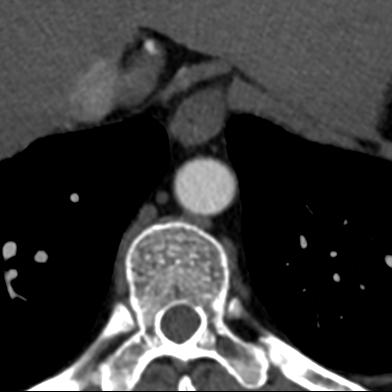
Transverse CT angiography image through the chest.
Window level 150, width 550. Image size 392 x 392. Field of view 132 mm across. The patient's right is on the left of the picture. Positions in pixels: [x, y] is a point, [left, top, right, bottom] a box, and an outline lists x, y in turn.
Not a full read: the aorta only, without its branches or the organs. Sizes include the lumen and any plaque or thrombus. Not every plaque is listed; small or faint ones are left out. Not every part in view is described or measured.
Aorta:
Descending aorta outline [194, 162, 213, 162, 223, 168, 231, 180, 229, 198, 217, 210, 192, 210, 178, 194, 178, 178]: unremarkable, diameter about 18 mm. Patent lumen: near 270 HU.
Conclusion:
Normal aorta here.